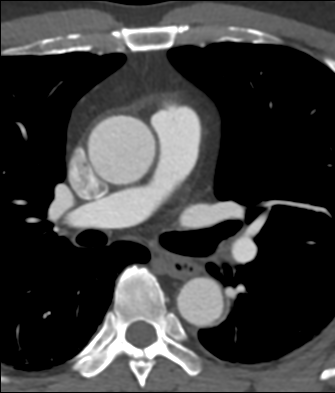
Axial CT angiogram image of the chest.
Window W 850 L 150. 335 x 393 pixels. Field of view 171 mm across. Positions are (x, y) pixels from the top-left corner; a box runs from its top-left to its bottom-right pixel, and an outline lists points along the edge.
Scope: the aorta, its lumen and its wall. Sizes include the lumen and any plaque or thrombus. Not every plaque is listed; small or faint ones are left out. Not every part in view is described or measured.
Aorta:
Proximal ascending aorta outline (118, 115) (141, 121) (150, 130) (155, 142) (154, 156) (146, 172) (126, 184) (116, 184) (105, 180) (92, 168) (89, 160) (90, 134) (102, 121): slightly wide (borderline), with no dissection or stenosis, about 35 mm across. Lumen: near 330 HU.
Descending thoracic aorta outline (195, 278) (212, 280) (219, 287) (222, 296) (222, 312) (210, 324) (192, 323) (182, 315) (178, 308) (178, 296) (181, 289): no aneurysm, dissection or stenosis, 24 x 23 mm. Lumen: near 310 HU.
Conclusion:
Borderline calibre of the proximal ascending aorta.